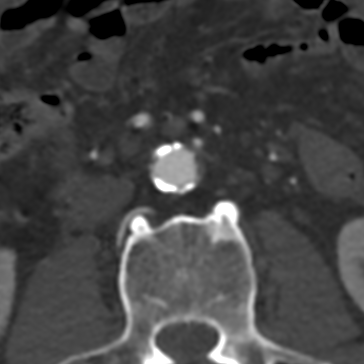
Transverse CT angiography image through the abdomen.
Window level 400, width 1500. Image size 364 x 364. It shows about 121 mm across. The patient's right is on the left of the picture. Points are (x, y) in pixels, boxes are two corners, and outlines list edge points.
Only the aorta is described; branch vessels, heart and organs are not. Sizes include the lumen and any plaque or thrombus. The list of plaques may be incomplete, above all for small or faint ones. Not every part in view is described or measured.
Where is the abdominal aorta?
Outline (167, 141) (179, 141) (194, 156) (198, 182) (185, 193) (161, 191) (150, 176) (154, 150).
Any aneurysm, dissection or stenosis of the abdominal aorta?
No aneurysm, dissection or stenosis.
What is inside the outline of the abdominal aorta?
Patent lumen: outline (180, 147) (194, 156) (196, 178) (185, 183) (171, 183) (156, 172) (154, 162), near 630 HU. Wall calcification: (164, 187), along the posterior wall; (165, 149), along the anterior wall.
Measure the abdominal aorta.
Measuring 18 by 16 mm.